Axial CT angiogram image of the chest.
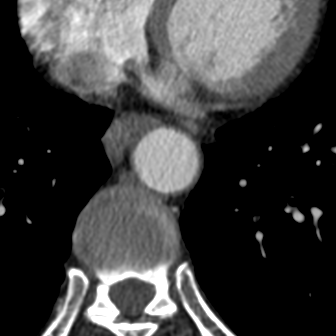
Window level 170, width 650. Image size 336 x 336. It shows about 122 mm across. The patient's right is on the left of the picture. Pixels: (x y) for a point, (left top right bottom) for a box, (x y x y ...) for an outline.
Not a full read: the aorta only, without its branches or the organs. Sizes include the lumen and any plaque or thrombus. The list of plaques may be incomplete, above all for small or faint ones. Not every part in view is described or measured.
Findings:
Descending thoracic aorta (132 125 199 192): single lumen, without aneurysm or stenosis, 25 x 25 mm. Lumen: near 310 HU.
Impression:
No aneurysm, dissection or stenosis here.